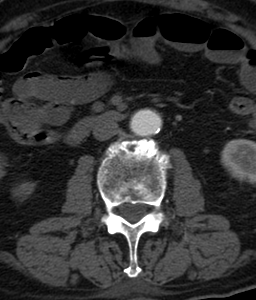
CT angiogram of the abdomen, axial slice.
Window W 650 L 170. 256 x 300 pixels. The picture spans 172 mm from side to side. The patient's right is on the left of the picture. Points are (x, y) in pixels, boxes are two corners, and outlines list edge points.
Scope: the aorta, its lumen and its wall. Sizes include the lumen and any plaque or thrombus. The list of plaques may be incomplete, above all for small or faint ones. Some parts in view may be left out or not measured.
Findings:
Abdominal aorta outline (143, 106) (154, 108) (162, 119) (160, 130) (149, 138) (138, 136) (130, 125) (132, 114): single lumen, without aneurysm or stenosis, 22 x 22 mm. Contrast-filled lumen: outline (140, 110) (149, 110) (159, 117) (161, 123) (152, 134) (140, 135) (132, 130) (132, 118). Calcified plaque: (158, 130), on the left posterior side.
Summary:
No aneurysm, dissection or stenosis here. Atherosclerosis, with calcified plaque.